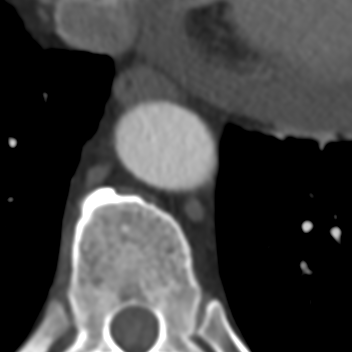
CT angiography of the chest, axial slice.
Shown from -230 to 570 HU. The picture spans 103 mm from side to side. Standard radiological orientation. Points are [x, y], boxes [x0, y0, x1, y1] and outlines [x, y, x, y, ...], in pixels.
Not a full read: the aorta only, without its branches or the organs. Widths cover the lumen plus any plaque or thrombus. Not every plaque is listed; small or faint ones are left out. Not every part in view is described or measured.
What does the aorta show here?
Descending aorta: outline [147, 106, 177, 106, 193, 115, 207, 133, 212, 157, 208, 170, 196, 183, 151, 183, 123, 161, 119, 153, 121, 122, 135, 108]
- finding: normal
- size: about 23 mm wide, cut at a slant